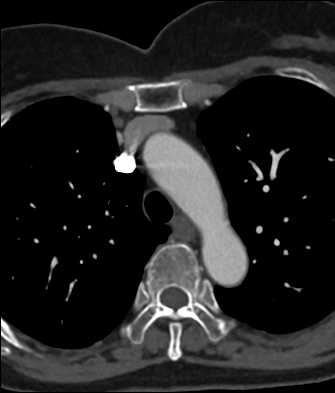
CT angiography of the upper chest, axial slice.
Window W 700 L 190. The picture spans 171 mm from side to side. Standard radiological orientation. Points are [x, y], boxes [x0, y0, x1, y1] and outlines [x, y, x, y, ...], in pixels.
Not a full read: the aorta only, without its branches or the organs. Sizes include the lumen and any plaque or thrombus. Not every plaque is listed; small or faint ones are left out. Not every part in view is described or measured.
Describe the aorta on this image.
Aortic arch: outline [165, 138, 176, 139, 190, 148, 205, 163, 213, 177, 219, 194, 220, 212, 226, 219, 226, 228, 236, 238, 244, 254, 244, 270, 236, 281, 220, 282, 208, 270, 204, 261, 202, 227, 161, 184, 147, 162, 148, 153]
- finding: single lumen, without aneurysm or stenosis
- size: cut lengthwise, about 23 mm wide
- lumen: about 300 HU